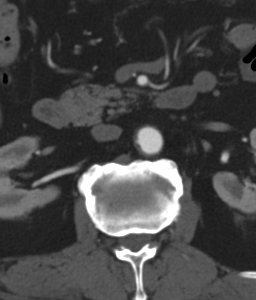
CT angiogram of the abdomen, axial slice.
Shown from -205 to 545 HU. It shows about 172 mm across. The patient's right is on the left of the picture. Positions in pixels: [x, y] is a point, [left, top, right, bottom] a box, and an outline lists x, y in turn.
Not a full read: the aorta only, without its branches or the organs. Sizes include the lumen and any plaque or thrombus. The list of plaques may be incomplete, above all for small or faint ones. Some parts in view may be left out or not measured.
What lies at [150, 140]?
Lumen of the abdominal aorta.
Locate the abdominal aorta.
[135, 127, 162, 154].
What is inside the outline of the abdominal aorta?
Lumen: about 370 HU.
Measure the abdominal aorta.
Measuring 20 by 18 mm.
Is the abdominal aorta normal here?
Single lumen, without aneurysm or stenosis.